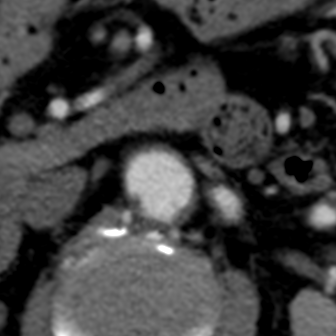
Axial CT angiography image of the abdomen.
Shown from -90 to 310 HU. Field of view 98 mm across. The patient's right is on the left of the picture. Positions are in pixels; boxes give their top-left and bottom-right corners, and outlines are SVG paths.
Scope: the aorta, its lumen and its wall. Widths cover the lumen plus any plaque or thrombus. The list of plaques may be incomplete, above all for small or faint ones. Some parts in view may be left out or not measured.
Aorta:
Abdominal aorta x1=126 y1=152 x2=192 y2=218: no aneurysm, dissection or stenosis, measuring 21 by 18 mm.
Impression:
No aneurysm, dissection or stenosis here.